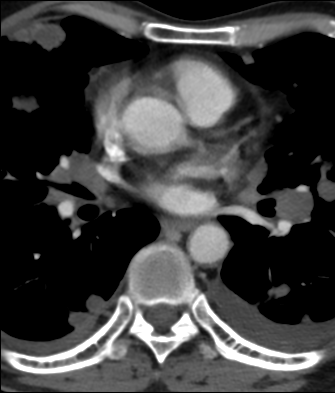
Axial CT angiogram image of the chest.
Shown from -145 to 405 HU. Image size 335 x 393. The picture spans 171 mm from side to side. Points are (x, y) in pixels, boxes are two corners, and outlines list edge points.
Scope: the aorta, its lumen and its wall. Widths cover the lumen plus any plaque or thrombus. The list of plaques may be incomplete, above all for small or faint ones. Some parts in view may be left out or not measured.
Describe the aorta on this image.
[{"segment": "proximal ascending aorta", "location": "outline (142, 98) (155, 98) (171, 105) (181, 115) (186, 139) (183, 142) (170, 143) (164, 150) (152, 150) (151, 148) (141, 150) (138, 143) (123, 130) (122, 118) (126, 110) (135, 101)", "finding": "single lumen, without aneurysm or stenosis", "size": "about 26 mm wide, cut at a slant", "contrast-filled lumen": "about 240 HU"},
{"segment": "descending thoracic aorta", "location": "outline (202, 225) (219, 228) (226, 239) (226, 249) (219, 257) (211, 261) (197, 260) (191, 254) (191, 239) (195, 231)", "finding": "not aneurysmal, dissected or narrowed", "size": "20 x 18 mm", "contrast-filled lumen": "about 230 HU"}]